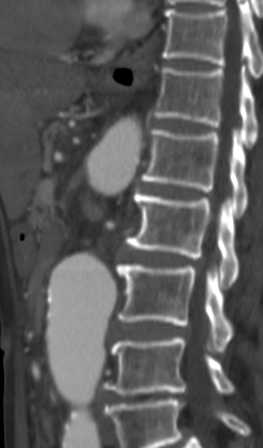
CT angiogram of the abdomen, sagittal view.
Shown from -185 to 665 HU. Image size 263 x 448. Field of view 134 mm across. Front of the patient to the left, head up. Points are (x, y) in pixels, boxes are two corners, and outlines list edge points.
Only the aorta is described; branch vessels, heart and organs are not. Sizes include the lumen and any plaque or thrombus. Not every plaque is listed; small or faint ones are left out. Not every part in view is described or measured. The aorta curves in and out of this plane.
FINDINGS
Abdominal aorta outline (127, 117) (135, 119) (140, 127) (140, 161) (125, 188) (114, 194) (98, 192) (89, 183) (86, 173) (86, 158) (105, 133) (116, 122): single lumen, without aneurysm or stenosis, up to about 24 mm wide on this picture.
Abdominal aorta outline (78, 252) (87, 252) (100, 260) (110, 273) (116, 287) (116, 300) (109, 315) (103, 341) (106, 361) (102, 366) (93, 398) (89, 403) (71, 403) (58, 391) (50, 370) (46, 342) (49, 307) (47, 289) (50, 275) (58, 262): aneurysmal dilatation, up to about 34 mm wide on this picture. Wall calcification: (50, 299).
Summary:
Aneurysm of the abdominal aorta. Calcified plaque.